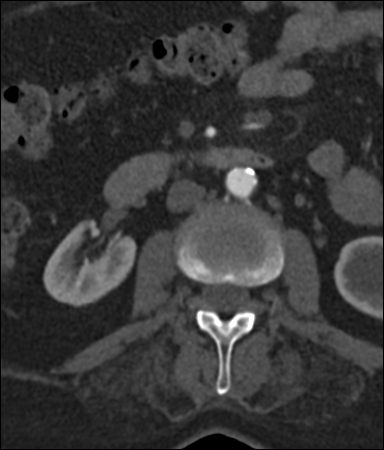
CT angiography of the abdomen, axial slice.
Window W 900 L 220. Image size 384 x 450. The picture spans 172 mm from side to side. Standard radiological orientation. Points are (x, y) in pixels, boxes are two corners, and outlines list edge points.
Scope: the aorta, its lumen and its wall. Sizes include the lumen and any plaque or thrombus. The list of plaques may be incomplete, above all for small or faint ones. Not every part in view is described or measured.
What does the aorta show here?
Abdominal aorta (227, 168)-(257, 197): not aneurysmal, dissected or narrowed, about 14 mm across. Patent lumen: outline (234, 168) (240, 168) (245, 174) (244, 178) (252, 183) (251, 191) (246, 197) (235, 195) (227, 187) (228, 174). Wall calcification: (250, 171), on the left anterior side.